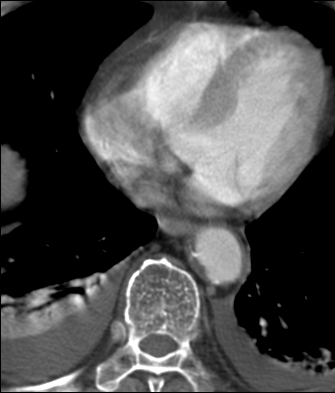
Axial CT angiogram image of the chest.
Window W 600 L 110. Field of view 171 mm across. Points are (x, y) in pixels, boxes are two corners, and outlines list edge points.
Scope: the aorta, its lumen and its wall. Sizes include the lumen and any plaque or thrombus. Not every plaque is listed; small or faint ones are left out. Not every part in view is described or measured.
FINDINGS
Descending aorta outline (207, 229) (224, 229) (236, 241) (240, 252) (240, 266) (239, 272) (232, 279) (214, 282) (208, 276) (206, 266) (195, 256) (198, 236): no aneurysm, dissection or stenosis, short axis about 22 mm (oblique cut). Contrast-filled lumen: about 220 HU.
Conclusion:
No aneurysm, dissection or stenosis here.